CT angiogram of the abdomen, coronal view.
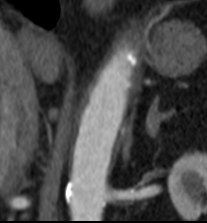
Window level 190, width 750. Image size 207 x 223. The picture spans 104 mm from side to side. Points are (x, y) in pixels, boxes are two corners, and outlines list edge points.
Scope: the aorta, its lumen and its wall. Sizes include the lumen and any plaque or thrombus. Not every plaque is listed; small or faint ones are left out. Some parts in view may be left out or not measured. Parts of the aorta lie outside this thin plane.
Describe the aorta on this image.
[{"segment": "aorta from the diaphragm to the abdominal part", "location": "outline (121, 51) (133, 51) (137, 62) (130, 67) (127, 78) (130, 83) (124, 94) (125, 103) (121, 120) (106, 168) (104, 185) (108, 191) (108, 199) (101, 207) (100, 220) (73, 220) (71, 206) (66, 199) (66, 186) (72, 178) (75, 146) (82, 115) (103, 70) (113, 56)", "finding": "single lumen, without aneurysm or stenosis", "size": "greatest width here about 20 mm", "calcified plaque": "(68, 192); (130, 58)"}]